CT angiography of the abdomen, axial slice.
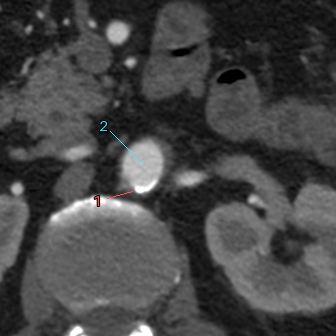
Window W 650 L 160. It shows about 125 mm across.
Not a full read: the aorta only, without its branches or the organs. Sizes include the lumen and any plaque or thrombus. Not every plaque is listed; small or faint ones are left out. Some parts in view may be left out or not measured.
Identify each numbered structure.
1. Calcified plaque in the abdominal aorta.
2. Lumen of the abdominal aorta.
No aneurysm, dissection or stenosis here. Calcified plaque and non-calcified plaque or thrombus.